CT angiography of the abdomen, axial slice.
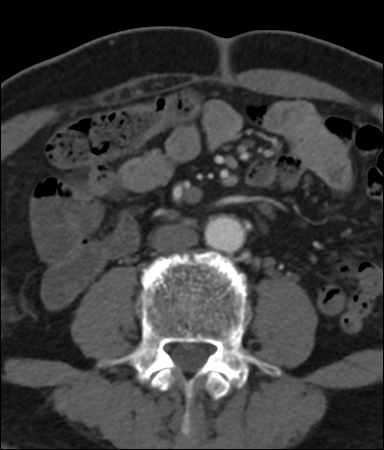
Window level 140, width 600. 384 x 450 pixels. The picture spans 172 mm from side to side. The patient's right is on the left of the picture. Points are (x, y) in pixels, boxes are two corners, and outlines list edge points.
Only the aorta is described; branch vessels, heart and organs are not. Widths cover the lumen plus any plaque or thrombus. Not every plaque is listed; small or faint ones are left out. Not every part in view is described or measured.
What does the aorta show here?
Abdominal aorta (206, 218)-(243, 251): no aneurysm, dissection or stenosis, 18 x 15 mm.